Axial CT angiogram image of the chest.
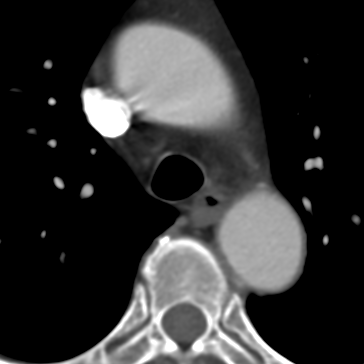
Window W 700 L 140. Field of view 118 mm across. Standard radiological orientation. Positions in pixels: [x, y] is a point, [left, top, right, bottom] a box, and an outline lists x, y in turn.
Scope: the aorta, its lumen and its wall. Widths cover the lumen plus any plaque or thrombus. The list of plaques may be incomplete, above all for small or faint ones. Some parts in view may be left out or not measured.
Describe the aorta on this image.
Ascending aorta [114, 24, 232, 126]: not aneurysmal, dissected or narrowed, short axis about 30 mm (oblique cut). Lumen: near 270 HU.
Descending thoracic aorta [219, 191, 300, 289]: single lumen, without aneurysm or stenosis, short axis about 26 mm (oblique cut).